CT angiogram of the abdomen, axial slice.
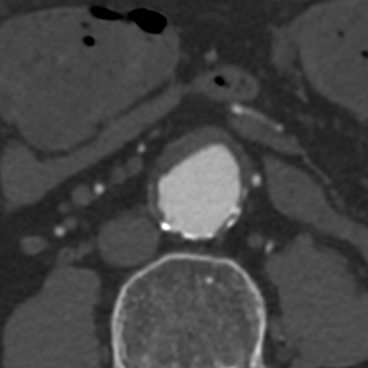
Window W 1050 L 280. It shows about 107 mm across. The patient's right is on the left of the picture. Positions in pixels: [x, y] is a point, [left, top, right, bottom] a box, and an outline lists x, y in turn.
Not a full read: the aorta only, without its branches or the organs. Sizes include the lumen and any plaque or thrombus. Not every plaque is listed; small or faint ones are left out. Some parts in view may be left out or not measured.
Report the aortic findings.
Abdominal aorta [152, 129, 246, 240]: aneurysmal dilatation, 33 x 28 mm. Lumen: [200, 193]. Non-calcified plaque or thrombus: outline [196, 129, 218, 129, 239, 146, 246, 160, 244, 191, 240, 190, 237, 163, 220, 144, 192, 153, 158, 185, 152, 185, 157, 164], on the anterior side. Wall calcification: [165, 226], along the right posterior wall; [188, 235], on the posterior side.